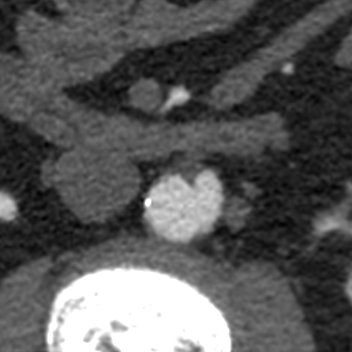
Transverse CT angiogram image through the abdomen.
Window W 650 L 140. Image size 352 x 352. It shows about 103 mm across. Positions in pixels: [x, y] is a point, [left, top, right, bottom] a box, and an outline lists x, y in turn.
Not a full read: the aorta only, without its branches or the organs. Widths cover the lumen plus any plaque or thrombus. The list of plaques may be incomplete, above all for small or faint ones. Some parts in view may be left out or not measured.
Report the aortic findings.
[{"segment": "abdominal aorta", "location": "outline [175, 165, 200, 165, 219, 184, 219, 212, 202, 231, 186, 240, 165, 240, 142, 215, 146, 191, 163, 170]", "finding": "no aneurysm, dissection or stenosis", "size": "24 x 21 mm", "lumen": "outline [204, 172, 209, 172, 219, 184, 219, 207, 214, 219, 186, 240, 176, 238, 173, 229, 156, 231, 151, 224, 156, 186, 178, 176, 193, 188, 195, 179], about 300 HU", "non-calcified plaque or thrombus": "outline [175, 165, 200, 165, 204, 171, 192, 186, 177, 173, 158, 180, 163, 170], along the anterior wall", "calcified plaque": "[148, 202], along the right wall"}]